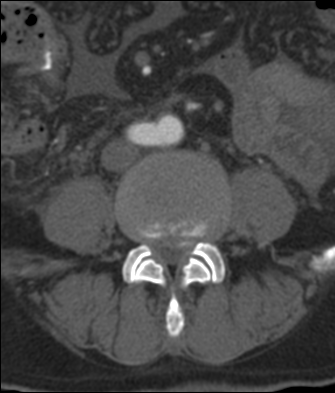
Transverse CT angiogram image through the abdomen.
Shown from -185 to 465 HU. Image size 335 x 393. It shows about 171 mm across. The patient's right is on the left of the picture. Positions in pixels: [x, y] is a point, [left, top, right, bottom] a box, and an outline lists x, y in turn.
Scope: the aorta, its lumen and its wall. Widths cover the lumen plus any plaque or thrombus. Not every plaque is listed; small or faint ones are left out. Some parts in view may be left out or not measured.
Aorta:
Abdominal aorta [169, 131]: no dissection or stenosis seen.
Impression:
No dissection or stenosis here.